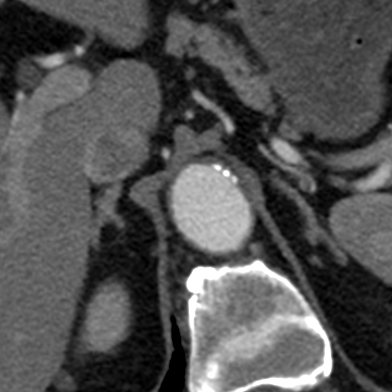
CT angiography of the aorta, axial slice.
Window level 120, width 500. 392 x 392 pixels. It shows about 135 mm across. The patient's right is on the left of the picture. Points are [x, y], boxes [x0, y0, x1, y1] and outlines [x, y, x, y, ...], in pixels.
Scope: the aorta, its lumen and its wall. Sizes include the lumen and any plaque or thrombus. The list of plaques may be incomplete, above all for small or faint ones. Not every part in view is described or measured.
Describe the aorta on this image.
Aorta [172, 159, 259, 249]: not aneurysmal, dissected or narrowed, short axis about 28 mm (oblique cut). Non-calcified plaque or thrombus: outline [241, 178, 251, 184, 257, 198, 259, 224, 253, 230, 248, 229, 248, 204, 235, 187], along the left wall, about 40 HU. Wall calcification: [226, 173], along the anterior wall.